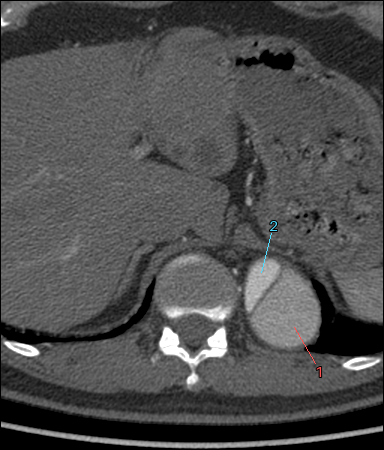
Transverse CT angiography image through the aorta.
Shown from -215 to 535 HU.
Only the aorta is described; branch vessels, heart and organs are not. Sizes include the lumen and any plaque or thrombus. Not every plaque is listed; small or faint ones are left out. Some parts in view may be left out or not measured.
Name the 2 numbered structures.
1. False lumen of the aorta.
2. True lumen of the aorta.
Dissection of the aorta.